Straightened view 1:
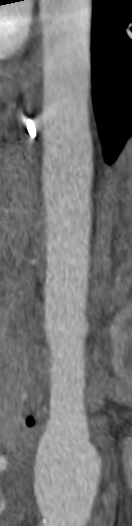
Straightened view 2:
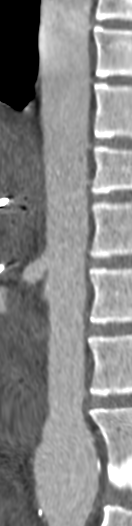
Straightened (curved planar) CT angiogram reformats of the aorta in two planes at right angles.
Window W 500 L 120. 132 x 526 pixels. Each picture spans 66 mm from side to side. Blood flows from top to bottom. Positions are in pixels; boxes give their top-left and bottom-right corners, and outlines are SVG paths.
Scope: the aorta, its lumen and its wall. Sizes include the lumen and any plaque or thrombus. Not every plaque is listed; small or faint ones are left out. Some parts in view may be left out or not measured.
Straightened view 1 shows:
Aorta from the descending thoracic part to the abdominal part: outline M41 0L89 1V87L86 90L89 99L85 103L89 107L86 122L91 172L87 194L88 263L83 309L86 330L82 340L84 416L50 411L52 350L45 329L48 267L43 188L45 55Z
- finding: not aneurysmal, dissected or narrowed
- size: up to about 23 mm wide on this picture
Abdominal aorta: outline M50 412L85 417L88 441L96 451L99 460L95 494L89 517L83 525H42L43 516L35 500V465L38 446L47 426Z
- finding: aneurysmal
- size: up to about 32 mm wide on this picture
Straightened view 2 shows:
Aorta from the descending thoracic part to the abdominal part: outline M43 0H90L91 25L86 44L84 255L89 257L83 270L81 314L84 393L81 413L52 416L50 305L44 267L48 187L40 115L39 50L47 48V41L39 40Z
- finding: no aneurysm, dissection or stenosis
- size: up to about 24 mm wide on this picture
Abdominal aorta: outline M72 413L82 415L83 422L93 439L92 445L99 460L97 491L91 504L92 509L83 525H49L45 515L38 512L39 500L34 471L36 451L43 441V430L49 414L52 417Z
- finding: aneurysmal
- size: up to about 32 mm wide on this picture
- wall calcification: (x=40, y=512)
Conclusion:
Aneurysm of the abdominal aorta. Aortic wall calcification.